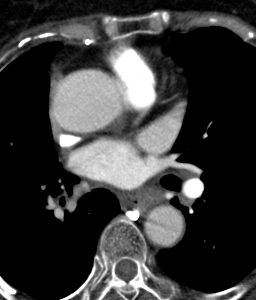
CT angiography of the chest, axial slice.
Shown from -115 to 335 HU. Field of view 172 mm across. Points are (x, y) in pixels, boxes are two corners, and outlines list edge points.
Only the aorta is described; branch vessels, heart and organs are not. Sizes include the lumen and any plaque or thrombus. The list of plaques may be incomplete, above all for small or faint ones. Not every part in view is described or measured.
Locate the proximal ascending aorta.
(51, 78)-(125, 133).
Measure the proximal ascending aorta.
Short axis about 37 mm (oblique cut).
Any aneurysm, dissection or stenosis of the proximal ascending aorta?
Borderline calibre; not dissected or narrowed.
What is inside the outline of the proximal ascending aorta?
Contrast-filled lumen: near 200 HU.
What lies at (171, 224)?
Contrast-filled lumen of the descending thoracic aorta.
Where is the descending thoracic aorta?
(145, 205)-(187, 247).
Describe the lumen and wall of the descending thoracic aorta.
Contrast-filled lumen: (171, 224). Non-calcified wall material: outline (174, 207) (179, 209) (186, 218) (186, 234) (183, 239) (174, 246) (158, 246) (158, 244) (171, 244) (181, 233) (183, 227) (182, 218) (173, 208), on the left side.
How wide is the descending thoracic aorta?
Diameter about 29 mm.
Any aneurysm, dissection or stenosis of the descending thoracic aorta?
No aneurysm, dissection or stenosis.